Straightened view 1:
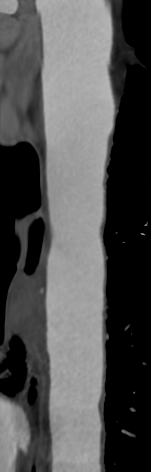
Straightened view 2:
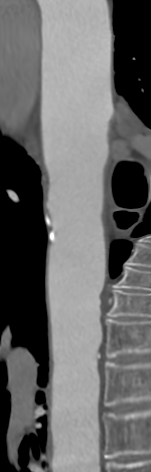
Straightened (curved planar) CT angiography reformats of the aorta in two planes at right angles.
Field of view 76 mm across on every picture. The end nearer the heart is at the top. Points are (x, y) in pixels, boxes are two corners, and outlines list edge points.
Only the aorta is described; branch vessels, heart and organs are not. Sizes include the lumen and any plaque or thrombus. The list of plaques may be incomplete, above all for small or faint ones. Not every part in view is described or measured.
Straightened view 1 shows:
Aorta from the ascending part to the descending thoracic part (35, 0)-(114, 471): borderline in width in the ascending part, below aneurysm size; no dissection or stenosis, up to about 35 mm wide on this picture.
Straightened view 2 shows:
Aorta from the ascending part to the descending thoracic part (36, 0)-(114, 471): slightly wide in the ascending part (borderline), with no dissection or stenosis, up to about 35 mm wide on this picture. Non-calcified wall material: (103, 306). Calcified plaque: (51, 236).
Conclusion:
Borderline calibre of the ascending aorta. Atherosclerosis, with calcified plaque and non-calcified plaque or thrombus.